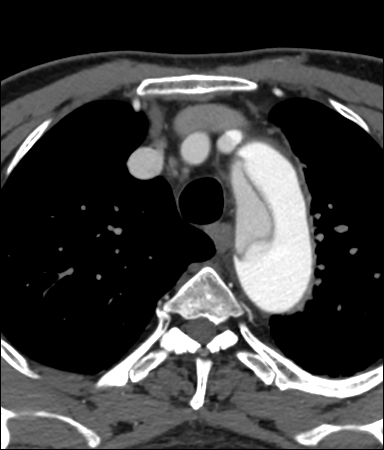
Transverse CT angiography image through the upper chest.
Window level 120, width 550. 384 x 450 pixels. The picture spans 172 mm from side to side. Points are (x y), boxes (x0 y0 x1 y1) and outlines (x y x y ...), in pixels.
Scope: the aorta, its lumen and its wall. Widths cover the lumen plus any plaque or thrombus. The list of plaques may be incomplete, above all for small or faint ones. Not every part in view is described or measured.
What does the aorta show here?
[{"segment": "aortic arch", "location": "(231 140 312 312)", "finding": "dissection, with two lumens", "size": "seen along its length, about 34 mm in width", "true lumen": "(253 218)", "false lumen": "(275 273), about 360 HU"}]